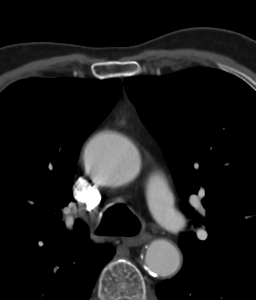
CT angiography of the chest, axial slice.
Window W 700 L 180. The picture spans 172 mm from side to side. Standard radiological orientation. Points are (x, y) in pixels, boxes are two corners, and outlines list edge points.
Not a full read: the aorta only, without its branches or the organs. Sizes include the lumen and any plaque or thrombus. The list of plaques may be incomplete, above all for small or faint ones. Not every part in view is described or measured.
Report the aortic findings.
Ascending aorta: outline (103, 134) (120, 136) (127, 140) (136, 150) (138, 170) (132, 178) (119, 184) (99, 184) (95, 183) (86, 171) (85, 150) (94, 138)
- finding: slightly wide (borderline), with no dissection or stenosis
- size: 38 x 34 mm
Descending thoracic aorta: outline (158, 236) (172, 239) (180, 249) (181, 259) (178, 267) (172, 273) (153, 277) (143, 268) (141, 253) (144, 245) (150, 239)
- finding: not aneurysmal, dissected or narrowed
- size: diameter about 28 mm
- contrast-filled lumen: outline (155, 241) (169, 243) (178, 255) (178, 264) (176, 268) (168, 274) (161, 275) (151, 271) (146, 262) (147, 251), near 270 HU
- non-calcified wall material: (144, 251), on the right side; outline (158, 236) (168, 237) (178, 245) (181, 253) (180, 260) (176, 249) (169, 242) (155, 240) (150, 245) (146, 243) (150, 239), along the left anterior wall
- calcified plaque: (153, 274), along the right posterior wall